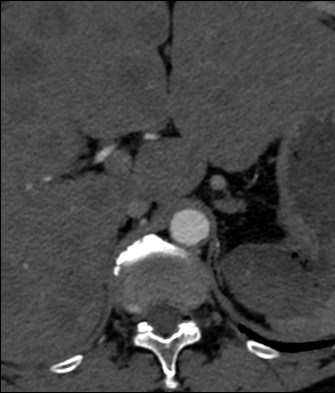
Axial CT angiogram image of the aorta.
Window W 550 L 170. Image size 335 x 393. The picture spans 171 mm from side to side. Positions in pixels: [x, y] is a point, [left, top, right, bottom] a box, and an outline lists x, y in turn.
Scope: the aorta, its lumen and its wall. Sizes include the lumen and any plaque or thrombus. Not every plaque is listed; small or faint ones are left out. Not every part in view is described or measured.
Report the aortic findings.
Aorta: outline [182, 211, 195, 211, 207, 221, 206, 235, 194, 243, 179, 241, 173, 236, 172, 220, 178, 212]
- finding: no aneurysm, dissection or stenosis
- size: diameter about 18 mm